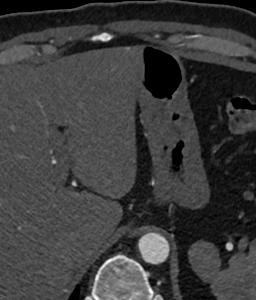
CT angiogram of the chest, axial slice.
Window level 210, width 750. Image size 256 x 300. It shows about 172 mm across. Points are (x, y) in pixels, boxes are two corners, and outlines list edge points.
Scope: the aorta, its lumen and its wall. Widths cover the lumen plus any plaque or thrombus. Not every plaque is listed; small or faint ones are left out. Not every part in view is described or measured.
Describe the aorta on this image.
Descending aorta (138, 232)-(168, 263): single lumen, without aneurysm or stenosis, measuring 22 by 20 mm.